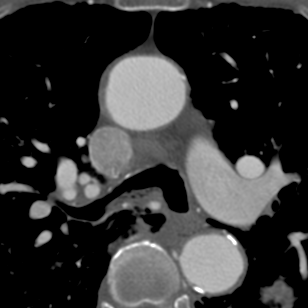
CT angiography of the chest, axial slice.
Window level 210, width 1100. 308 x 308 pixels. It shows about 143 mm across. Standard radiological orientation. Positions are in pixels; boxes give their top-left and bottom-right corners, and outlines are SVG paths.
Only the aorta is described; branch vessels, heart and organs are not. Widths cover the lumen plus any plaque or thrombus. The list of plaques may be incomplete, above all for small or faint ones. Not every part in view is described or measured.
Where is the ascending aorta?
x1=106 y1=55 x2=184 y2=130.
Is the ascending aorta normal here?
Slightly wide (borderline), with no dissection or stenosis.
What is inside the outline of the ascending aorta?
Lumen: near 440 HU.
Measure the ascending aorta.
38 x 35 mm.
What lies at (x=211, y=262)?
Lumen of the descending aorta.
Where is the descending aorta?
x1=180 y1=235 x2=242 y2=293.
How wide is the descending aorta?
Measuring 30 by 27 mm.
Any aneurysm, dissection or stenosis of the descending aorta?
Not aneurysmal, dissected or narrowed.
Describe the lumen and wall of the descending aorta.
Lumen: about 420 HU. Wall calcification: (x=198, y=289), along the right posterior wall; (x=234, y=242), along the left anterior wall.